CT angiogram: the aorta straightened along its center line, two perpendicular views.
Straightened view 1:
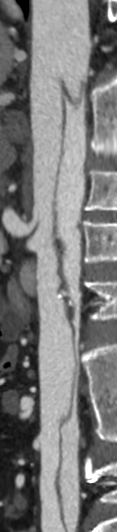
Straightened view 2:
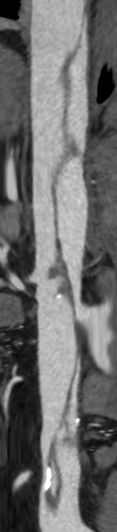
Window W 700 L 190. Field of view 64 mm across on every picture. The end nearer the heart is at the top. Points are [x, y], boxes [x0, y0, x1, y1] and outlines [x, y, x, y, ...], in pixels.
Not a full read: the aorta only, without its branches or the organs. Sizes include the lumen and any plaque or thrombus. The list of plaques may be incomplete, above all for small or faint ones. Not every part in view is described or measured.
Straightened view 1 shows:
Aorta from the descending thoracic part to the abdominal part [31, 0, 90, 531]: dissection, with two lumens, up to about 31 mm wide on this picture. True lumen: [69, 477]; [71, 179]. False lumen: [60, 40]; [69, 109].
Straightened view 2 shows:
Aorta from the descending thoracic part to the abdominal part [31, 0, 87, 531]: dissection, up to about 30 mm wide on this picture. True lumen: [71, 212]; [79, 110]. False lumen: [53, 484]; [55, 28]. Calcified plaque: [47, 484]; [76, 420].
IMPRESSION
Dissection of the descending aorta and abdominal aorta. Calcified plaque.